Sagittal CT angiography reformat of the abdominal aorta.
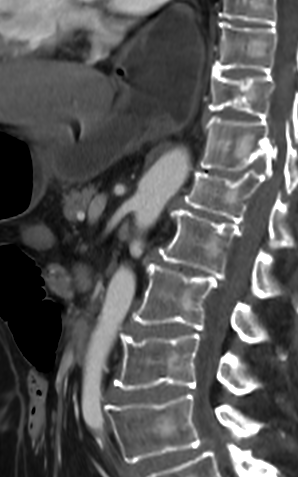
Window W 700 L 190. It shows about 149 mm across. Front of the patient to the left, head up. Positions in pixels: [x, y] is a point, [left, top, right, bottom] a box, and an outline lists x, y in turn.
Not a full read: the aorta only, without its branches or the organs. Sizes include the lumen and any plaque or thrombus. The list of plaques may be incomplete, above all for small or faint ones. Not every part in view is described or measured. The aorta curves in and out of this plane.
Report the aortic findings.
Abdominal aorta outline [175, 150, 181, 150, 186, 155, 187, 170, 183, 182, 173, 195, 167, 198, 154, 220, 146, 226, 139, 226, 136, 211, 132, 210, 133, 197, 138, 191, 138, 186, 160, 158]: not aneurysmal, dissected or narrowed, up to about 16 mm wide on this picture.
Abdominal aorta outline [125, 264, 131, 264, 127, 269, 133, 276, 132, 297, 104, 357, 98, 384, 102, 422, 101, 425, 92, 427, 86, 422, 82, 408, 88, 349, 99, 316, 102, 314, 109, 286, 114, 275]: no aneurysm, dissection or stenosis, greatest width here about 12 mm.